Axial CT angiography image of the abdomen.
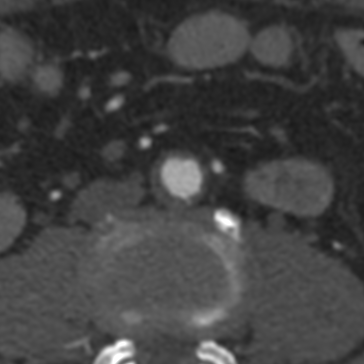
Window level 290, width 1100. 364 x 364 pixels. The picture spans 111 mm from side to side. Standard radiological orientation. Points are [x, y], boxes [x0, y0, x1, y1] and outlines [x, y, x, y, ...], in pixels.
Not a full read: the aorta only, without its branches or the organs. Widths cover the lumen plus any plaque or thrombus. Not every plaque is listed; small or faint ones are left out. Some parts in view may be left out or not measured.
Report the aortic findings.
Abdominal aorta: [152, 153, 201, 205]
- finding: wall thickening from plaque or thrombus, without a tight stenosis
- size: 16 x 15 mm
- lumen: [182, 177], taking 65% of the vessel's area
- non-calcified plaque or thrombus: [161, 187], along the right posterior wall, about 60 HU